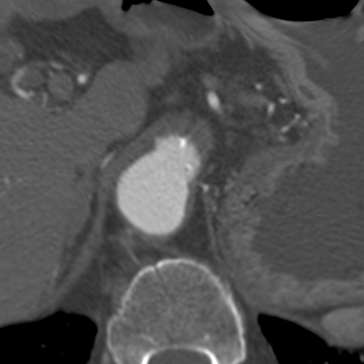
Transverse CT angiography image through the aorta.
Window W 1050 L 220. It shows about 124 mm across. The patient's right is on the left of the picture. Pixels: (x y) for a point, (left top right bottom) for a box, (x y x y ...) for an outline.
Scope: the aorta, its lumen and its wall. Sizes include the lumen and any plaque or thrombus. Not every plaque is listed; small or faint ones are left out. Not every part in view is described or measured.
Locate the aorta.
(117 135 199 235).
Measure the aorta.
About 25 mm wide, cut at a slant.
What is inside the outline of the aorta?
Contrast-filled lumen: about 430 HU.
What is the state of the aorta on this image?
No dissection or stenosis seen; the true width is hard to judge on this cut.